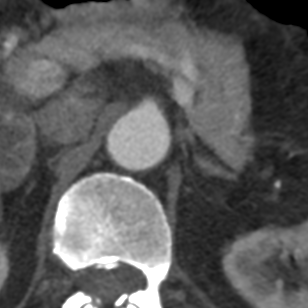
Transverse CT angiography image through the aorta.
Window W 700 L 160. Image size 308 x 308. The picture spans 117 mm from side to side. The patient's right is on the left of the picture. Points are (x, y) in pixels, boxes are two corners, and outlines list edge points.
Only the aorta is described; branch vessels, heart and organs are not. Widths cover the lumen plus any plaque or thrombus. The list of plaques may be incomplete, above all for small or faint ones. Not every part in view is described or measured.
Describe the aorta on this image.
[{"segment": "aorta", "location": "outline (127, 113) (158, 113) (165, 120) (169, 145) (163, 156) (149, 167) (124, 167) (108, 151) (108, 134)", "finding": "single lumen, without aneurysm or stenosis", "size": "diameter about 23 mm"}]